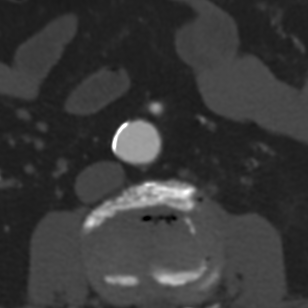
Axial CT angiogram image of the abdomen.
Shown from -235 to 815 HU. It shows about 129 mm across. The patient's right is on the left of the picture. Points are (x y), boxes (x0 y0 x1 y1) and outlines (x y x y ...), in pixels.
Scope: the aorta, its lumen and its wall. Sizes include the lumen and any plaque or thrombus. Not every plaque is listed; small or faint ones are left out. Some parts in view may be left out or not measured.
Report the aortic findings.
Abdominal aorta: outline (129 120 143 120 158 133 158 157 151 164 130 162 114 156 112 138)
- finding: single lumen, without aneurysm or stenosis
- size: about 20 mm across
- calcified plaque: (114 144), along the right wall